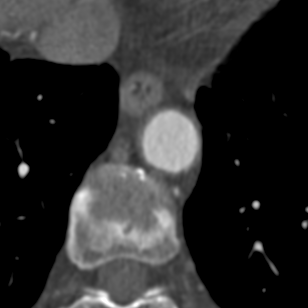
CT angiography of the chest, axial slice.
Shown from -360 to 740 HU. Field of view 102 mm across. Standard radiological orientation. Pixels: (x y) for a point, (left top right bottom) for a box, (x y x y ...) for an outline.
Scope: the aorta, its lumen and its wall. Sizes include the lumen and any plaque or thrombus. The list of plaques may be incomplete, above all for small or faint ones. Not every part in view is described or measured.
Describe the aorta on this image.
Descending aorta outline (164 104 185 108 197 120 201 132 197 159 185 171 173 175 152 171 140 159 136 147 140 120 152 108): not aneurysmal, dissected or narrowed, about 23 mm across. Patent lumen: (169 143).